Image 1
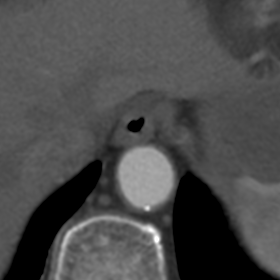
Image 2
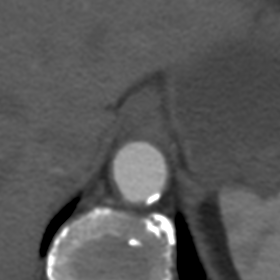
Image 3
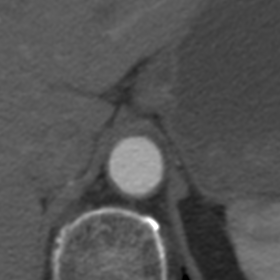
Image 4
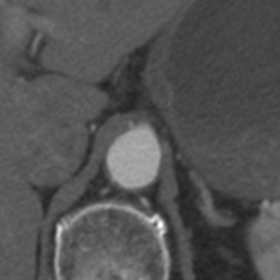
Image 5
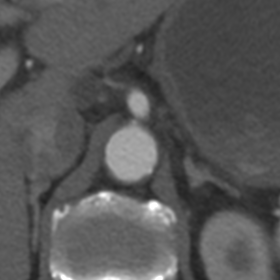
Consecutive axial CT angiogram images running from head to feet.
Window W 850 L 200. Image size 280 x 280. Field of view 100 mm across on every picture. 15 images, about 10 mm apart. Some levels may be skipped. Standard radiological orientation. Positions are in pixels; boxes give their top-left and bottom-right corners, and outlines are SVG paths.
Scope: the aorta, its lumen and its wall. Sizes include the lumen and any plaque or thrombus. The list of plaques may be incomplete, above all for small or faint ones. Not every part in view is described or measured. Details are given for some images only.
Image 3. Aorta outline M131 136L146 138L162 156V176L156 186L145 193L124 192L110 176V153L122 138Z: not aneurysmal, dissected or narrowed, 21 x 19 mm.
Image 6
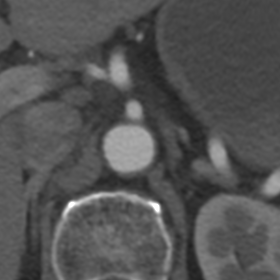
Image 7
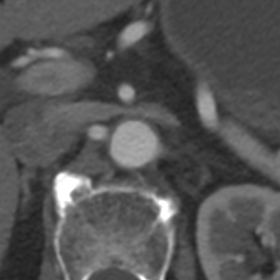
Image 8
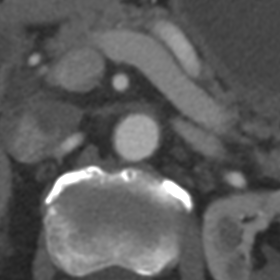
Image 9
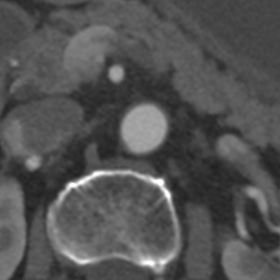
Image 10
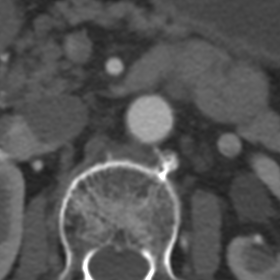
Image 9. Abdominal aorta outline M141 104H151L163 114L165 133L154 148L135 152L123 139L121 126L125 116Z: no aneurysm, dissection or stenosis, diameter about 17 mm.
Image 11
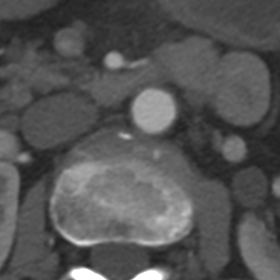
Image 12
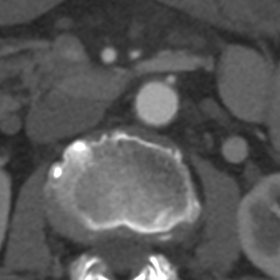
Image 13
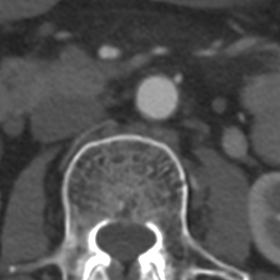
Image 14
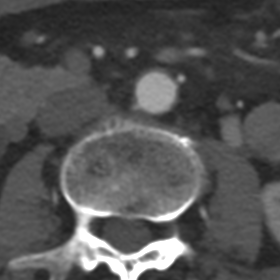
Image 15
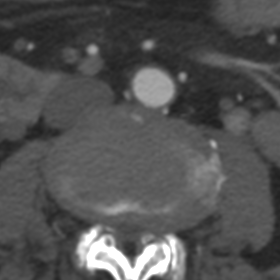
Image 12. Abdominal aorta outline M150 82L167 84L177 96V108L167 122L152 124L138 114L136 97Z: no aneurysm, dissection or stenosis, measuring 15 by 15 mm.
Summary:
No aneurysm, dissection or stenosis on these images. Atherosclerosis, with aortic wall calcification.